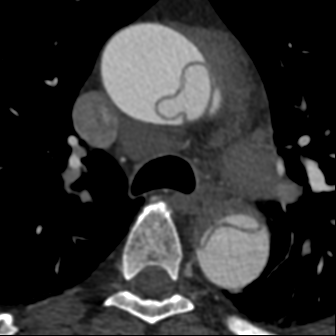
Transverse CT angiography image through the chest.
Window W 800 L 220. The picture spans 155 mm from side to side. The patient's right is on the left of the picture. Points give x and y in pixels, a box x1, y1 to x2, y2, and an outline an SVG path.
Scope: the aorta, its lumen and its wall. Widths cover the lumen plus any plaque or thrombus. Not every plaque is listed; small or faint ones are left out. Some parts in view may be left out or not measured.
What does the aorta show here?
[{"segment": "ascending aorta", "location": "x1=101 y1=23 x2=220 y2=125", "finding": "dissection", "size": "short axis about 44 mm (oblique cut)", "true lumen": "(x=192, y=98), on the left posterior side, near 350 HU", "false lumen": "(x=143, y=64), along the right anterior wall, about 370 HU"},
{"segment": "descending thoracic aorta", "location": "x1=197 y1=214 x2=268 y2=289", "finding": "dissection", "size": "diameter about 34 mm", "true lumen": "outline M230 214H246L252 217L258 223L257 231H248L223 222V219Z, on the anterior side", "false lumen": "outline M220 230L267 232L268 250L263 268L252 280L236 289L223 287L211 281L197 258V249L201 247V243Z, near 300 HU"}]
Stanford type A dissection, since it involves the ascending aorta.